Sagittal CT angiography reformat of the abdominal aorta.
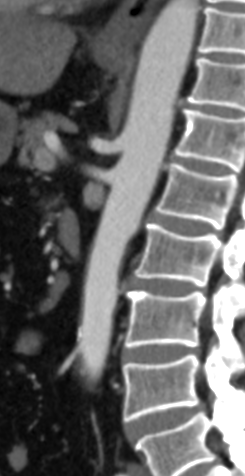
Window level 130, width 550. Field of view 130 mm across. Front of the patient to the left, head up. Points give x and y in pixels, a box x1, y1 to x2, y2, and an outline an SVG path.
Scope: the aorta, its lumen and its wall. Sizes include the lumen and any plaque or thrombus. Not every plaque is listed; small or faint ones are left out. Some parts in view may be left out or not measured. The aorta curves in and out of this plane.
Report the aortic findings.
[{"segment": "aorta from the descending thoracic part to the abdominal part", "location": "outline M179 0L195 3L190 45L171 103L161 160L115 270V299L104 355L100 366L91 369L83 366L87 362L79 347V333L92 254L112 192L108 176L124 156L115 142L129 122L145 45L164 11Z", "finding": "no aneurysm, dissection or stenosis", "size": "greatest width here about 22 mm"}]